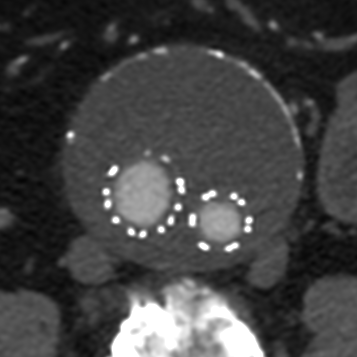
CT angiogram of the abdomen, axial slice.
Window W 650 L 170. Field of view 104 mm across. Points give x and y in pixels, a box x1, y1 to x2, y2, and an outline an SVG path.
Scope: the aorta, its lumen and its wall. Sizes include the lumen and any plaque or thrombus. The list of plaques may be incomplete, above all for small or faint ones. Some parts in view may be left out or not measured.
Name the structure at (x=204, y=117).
Non-calcified plaque or thrombus in the abdominal aorta.
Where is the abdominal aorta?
Outline M186 43H201L236 55L276 83L287 101L301 147V187L278 231L252 252L220 266L158 268L120 249L90 219L74 184L70 133L100 90L107 71L119 69L148 48Z.
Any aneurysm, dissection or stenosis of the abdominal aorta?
Aneurysmal dilatation.
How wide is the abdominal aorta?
About 67 mm across.
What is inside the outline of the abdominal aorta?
Contrast-filled lumen: outline M148 163L165 170L177 191V196L170 198V212L158 224H139L120 203L123 182Z, on the right posterior side; outline M210 200L237 205L242 222L238 236L213 238L205 230L204 214Z, on the left posterior side. Non-calcified plaque or thrombus: outline M169 46L209 53L262 85L286 121L278 127L290 148L301 151V169L290 168L300 186L290 214L266 243L220 266L139 261L97 228L74 184L72 147L86 106L125 62L148 49L163 57Z, near 20 HU. Wall calcification: (x=70, y=135), along the right wall. Bright stent struts ring the lumen.